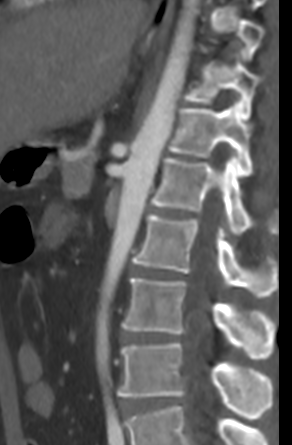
Sagittal CT angiography reformat of the abdominal aorta.
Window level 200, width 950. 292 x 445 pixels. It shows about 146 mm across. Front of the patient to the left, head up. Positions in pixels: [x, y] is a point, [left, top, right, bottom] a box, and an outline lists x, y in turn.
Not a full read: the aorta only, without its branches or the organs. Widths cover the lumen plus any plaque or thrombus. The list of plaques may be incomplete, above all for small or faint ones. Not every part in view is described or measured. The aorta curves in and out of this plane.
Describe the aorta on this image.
Aorta from the diaphragm to the abdominal part outline [183, 23, 190, 23, 189, 35, 170, 133, 159, 152, 129, 250, 111, 294, 106, 295, 105, 282, 124, 185, 124, 177, 115, 169, 131, 157, 129, 151, 118, 150, 122, 147, 117, 144, 131, 146, 136, 140, 155, 101]: normal, greatest width here about 15 mm.